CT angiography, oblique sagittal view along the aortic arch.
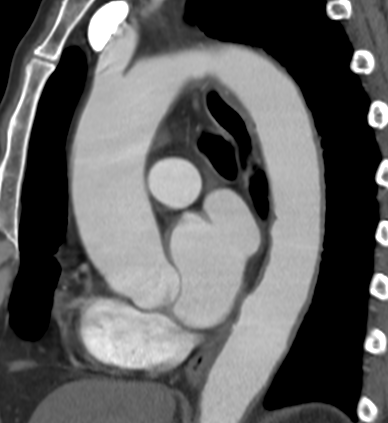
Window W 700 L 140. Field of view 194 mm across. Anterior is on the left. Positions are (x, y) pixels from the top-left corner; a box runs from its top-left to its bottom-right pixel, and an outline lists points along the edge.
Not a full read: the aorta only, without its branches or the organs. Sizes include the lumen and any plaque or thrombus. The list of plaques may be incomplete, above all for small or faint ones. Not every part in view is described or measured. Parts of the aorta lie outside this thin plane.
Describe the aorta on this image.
Aorta from the ascending part to the diaphragm (71, 42)-(320, 422): slightly wide in the ascending part (borderline), with no dissection or stenosis, greatest width here about 38 mm. Non-calcified wall material: (207, 45); outline (227, 89) (233, 92) (246, 109) (251, 117) (250, 120) (237, 109) (236, 105) (232, 104) (234, 99) (225, 93); (300, 315).